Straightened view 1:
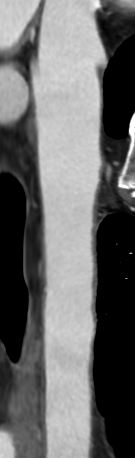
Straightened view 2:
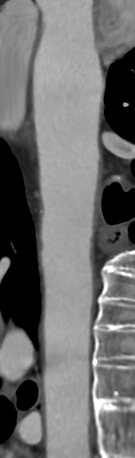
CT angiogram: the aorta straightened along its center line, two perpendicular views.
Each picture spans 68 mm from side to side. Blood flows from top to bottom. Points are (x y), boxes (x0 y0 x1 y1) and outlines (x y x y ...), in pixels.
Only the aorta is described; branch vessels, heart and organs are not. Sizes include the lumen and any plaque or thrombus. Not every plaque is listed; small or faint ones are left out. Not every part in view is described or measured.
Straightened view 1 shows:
Aorta from the ascending part to the descending thoracic part (33 0 104 457): single lumen, without aneurysm or stenosis, up to about 32 mm wide on this picture.
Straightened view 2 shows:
Aorta from the ascending part to the descending thoracic part (34 0 104 457): not aneurysmal, dissected or narrowed, greatest width here about 34 mm.
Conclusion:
No aneurysm, dissection or stenosis here.